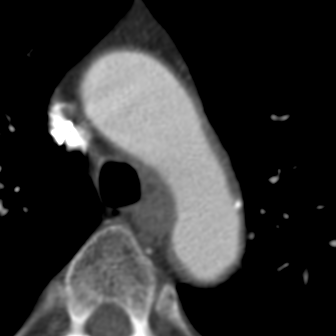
CT angiogram of the upper chest, axial slice.
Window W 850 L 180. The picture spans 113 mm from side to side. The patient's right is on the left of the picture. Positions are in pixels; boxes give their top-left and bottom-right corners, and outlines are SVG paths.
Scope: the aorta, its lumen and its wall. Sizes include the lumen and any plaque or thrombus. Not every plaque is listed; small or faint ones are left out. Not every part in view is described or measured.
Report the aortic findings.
[{"segment": "aortic arch", "location": "outline M123 41H138L156 47L187 72L243 197L245 230L241 254L232 267L214 279L186 281L174 271L170 219L176 209V197L170 185L155 166L113 142L84 111L82 84L88 70L109 45Z", "finding": "not aneurysmal, dissected or narrowed", "size": "seen along its length, about 34 mm in width", "non-calcified plaque or thrombus": "(x=175, y=69); (x=182, y=271); (x=217, y=149)", "wall calcification": "(x=237, y=204)"}]